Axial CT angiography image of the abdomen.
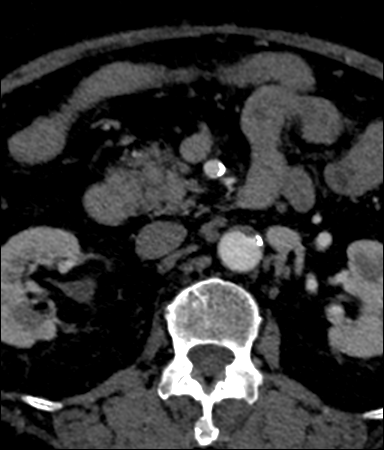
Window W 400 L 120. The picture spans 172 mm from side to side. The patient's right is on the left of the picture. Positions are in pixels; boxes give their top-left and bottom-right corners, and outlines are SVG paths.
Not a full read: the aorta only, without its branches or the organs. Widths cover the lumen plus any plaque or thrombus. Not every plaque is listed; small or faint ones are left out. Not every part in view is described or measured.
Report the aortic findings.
[{"segment": "abdominal aorta", "location": "outline M234 228H251L257 231L264 241L263 257L253 267L231 269L219 252L224 235Z", "finding": "not aneurysmal, dissected or narrowed", "size": "diameter about 20 mm", "patent lumen": "outline M234 231L252 237L258 245L260 258L253 267L231 269L224 262L219 245L225 234Z", "non-calcified wall material": "(x=248, y=232), on the anterior side, near 40 HU", "calcified plaque": "(x=259, y=242), along the left anterior wall"}]